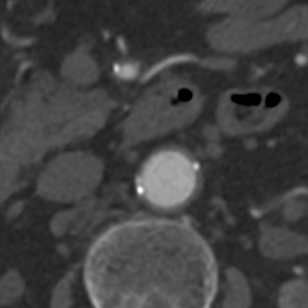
Axial CT angiography image of the abdomen.
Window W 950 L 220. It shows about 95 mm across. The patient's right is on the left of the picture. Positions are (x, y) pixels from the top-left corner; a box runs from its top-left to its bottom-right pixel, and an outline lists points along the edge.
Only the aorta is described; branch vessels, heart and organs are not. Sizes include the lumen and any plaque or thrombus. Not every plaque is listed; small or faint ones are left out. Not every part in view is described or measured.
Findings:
Abdominal aorta (138, 150)-(198, 211): single lumen, without aneurysm or stenosis, diameter about 20 mm. Patent lumen: near 350 HU. Calcified plaque: (140, 190), on the right side; (196, 166), on the left anterior side.
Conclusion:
No aneurysm, dissection or stenosis here. Atherosclerosis, with aortic wall calcification.